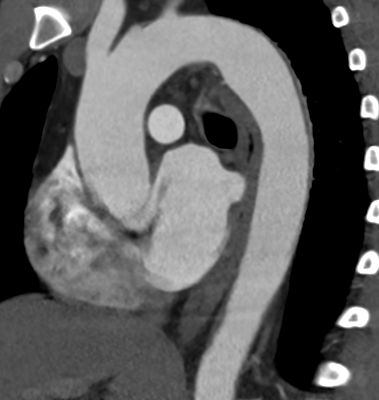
CT angiography, oblique sagittal view along the aortic arch.
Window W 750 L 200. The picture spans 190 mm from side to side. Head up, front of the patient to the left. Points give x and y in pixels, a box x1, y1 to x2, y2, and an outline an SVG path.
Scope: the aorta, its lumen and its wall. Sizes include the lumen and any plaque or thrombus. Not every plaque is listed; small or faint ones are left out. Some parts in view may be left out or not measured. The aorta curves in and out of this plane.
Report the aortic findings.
Aorta from the ascending part to the descending thoracic part outline M189 15L250 27L286 55L281 59L308 143L298 233L233 381L232 399L195 394L209 334L232 294L251 231L264 150L253 114L215 63L192 61L171 72L144 108L149 184H86L75 141L87 50Z: borderline calibre in the ascending part; not dissected or narrowed, greatest width here about 35 mm. Non-calcified wall material: outline M224 304L226 314L223 322L214 335L212 344L208 346L209 334Z, near 70 HU.